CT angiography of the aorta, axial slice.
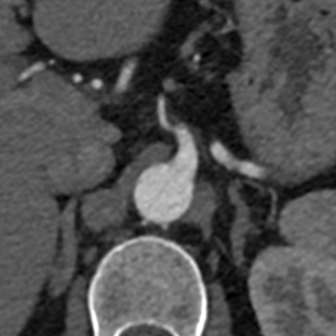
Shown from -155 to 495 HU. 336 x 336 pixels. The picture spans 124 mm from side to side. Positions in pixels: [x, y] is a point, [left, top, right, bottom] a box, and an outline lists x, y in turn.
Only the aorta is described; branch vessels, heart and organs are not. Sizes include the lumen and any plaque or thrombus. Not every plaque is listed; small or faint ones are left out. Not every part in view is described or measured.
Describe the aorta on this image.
[{"segment": "aorta", "location": "outline [162, 163, 186, 165, 191, 171, 190, 202, 175, 219, 168, 222, 148, 221, 136, 206, 134, 190, 140, 176, 149, 167]", "finding": "not aneurysmal, dissected or narrowed", "size": "24 x 21 mm", "patent lumen": "near 300 HU"}]